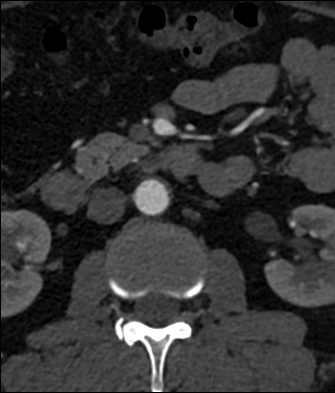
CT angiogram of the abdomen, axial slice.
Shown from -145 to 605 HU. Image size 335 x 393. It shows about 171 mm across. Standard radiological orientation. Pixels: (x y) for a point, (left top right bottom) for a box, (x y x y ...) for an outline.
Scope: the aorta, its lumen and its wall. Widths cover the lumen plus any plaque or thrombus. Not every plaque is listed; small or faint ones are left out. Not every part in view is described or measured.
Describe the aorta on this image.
Abdominal aorta: (135 177 171 214)
- finding: no aneurysm, dissection or stenosis
- size: 21 x 18 mm
- non-calcified plaque or thrombus: outline (158 177 164 178 169 183 170 193 157 180), on the left anterior side